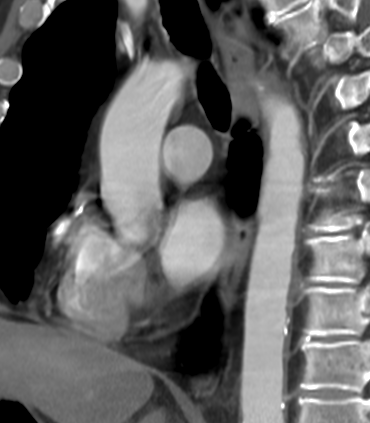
Oblique sagittal (candy-cane) CT angiography reformat of the thoracic aorta.
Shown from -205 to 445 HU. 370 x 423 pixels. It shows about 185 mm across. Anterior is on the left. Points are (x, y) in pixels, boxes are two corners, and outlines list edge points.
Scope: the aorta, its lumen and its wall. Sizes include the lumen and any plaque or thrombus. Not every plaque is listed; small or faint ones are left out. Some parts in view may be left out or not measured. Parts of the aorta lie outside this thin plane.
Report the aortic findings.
Ascending aorta (99, 62)-(182, 206): no aneurysm, dissection or stenosis, greatest width here about 29 mm.
Aorta from the descending thoracic part to the diaphragm outline (261, 74) (279, 82) (294, 101) (298, 130) (311, 142) (297, 199) (304, 215) (297, 275) (287, 285) (293, 318) (286, 334) (286, 422) (239, 422) (236, 413) (248, 405) (245, 325) (259, 235) (255, 215) (265, 193) (265, 122) (254, 103): single lumen, without aneurysm or stenosis, up to about 22 mm wide on this picture. Contrast-filled lumen: outline (270, 102) (291, 108) (298, 124) (297, 141) (302, 157) (301, 188) (284, 300) (287, 323) (282, 332) (280, 353) (282, 422) (267, 421) (243, 400) (248, 293) (263, 221) (262, 202) (269, 180) (266, 172) (272, 155). Non-calcified plaque or thrombus: outline (261, 74) (279, 82) (287, 92) (287, 98) (296, 105) (292, 108) (287, 103) (268, 100) (265, 108) (271, 127) (271, 155) (267, 167) (263, 163) (266, 156) (265, 122) (257, 103) (262, 90) (258, 85); outline (284, 337) (290, 339) (286, 349) (288, 356) (285, 369) (281, 359); outline (299, 132) (308, 142) (307, 151) (309, 153) (305, 165) (299, 147). Calcified plaque: (282, 405); (285, 331).